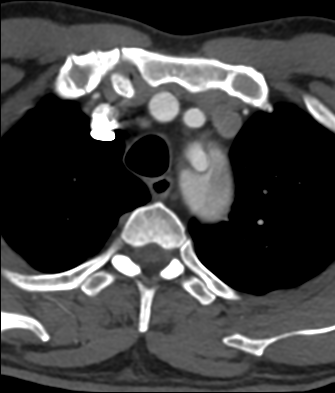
CT angiogram of the upper chest, axial slice.
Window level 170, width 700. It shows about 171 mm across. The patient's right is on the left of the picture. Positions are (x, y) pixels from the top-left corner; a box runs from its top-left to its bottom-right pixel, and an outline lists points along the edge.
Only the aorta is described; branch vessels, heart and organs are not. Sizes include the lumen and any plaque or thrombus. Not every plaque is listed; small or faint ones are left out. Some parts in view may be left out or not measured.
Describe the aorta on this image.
Aortic arch outline (193, 144) (198, 144) (206, 151) (220, 149) (227, 156) (230, 190) (226, 203) (213, 216) (200, 215) (194, 211) (181, 188) (181, 174) (190, 164) (187, 151): dissection, with two lumens, about 26 mm wide, cut at a slant. True lumen: outline (193, 144) (198, 144) (209, 157) (209, 164) (206, 168) (195, 169) (187, 157) (187, 151), on the anterior side, near 330 HU. False lumen: (207, 193), on the posterior side, near 210 HU.